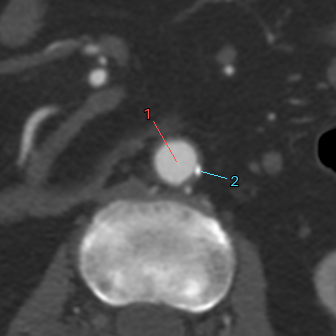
Axial CT angiography image of the abdomen.
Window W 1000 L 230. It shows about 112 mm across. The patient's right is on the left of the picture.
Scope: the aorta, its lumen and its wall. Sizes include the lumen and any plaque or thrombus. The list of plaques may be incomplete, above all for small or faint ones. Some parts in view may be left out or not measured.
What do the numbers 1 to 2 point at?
1. Patent lumen of the abdominal aorta.
2. Wall calcification in the abdominal aorta.
No aneurysm, dissection or stenosis here. Atherosclerosis, with calcified plaque and non-calcified plaque or thrombus.